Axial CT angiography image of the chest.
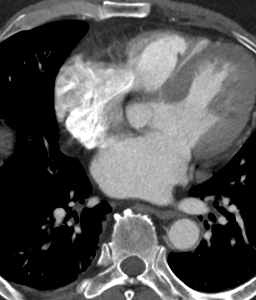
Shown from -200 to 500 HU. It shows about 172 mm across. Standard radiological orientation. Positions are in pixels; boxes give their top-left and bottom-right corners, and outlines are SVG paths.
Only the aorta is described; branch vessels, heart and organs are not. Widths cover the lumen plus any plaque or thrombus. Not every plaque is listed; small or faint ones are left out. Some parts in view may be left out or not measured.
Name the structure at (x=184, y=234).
Contrast-filled lumen of the descending aorta.
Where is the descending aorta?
x1=169 y1=219 x2=200 y2=251.
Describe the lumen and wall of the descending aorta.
Contrast-filled lumen: near 280 HU.
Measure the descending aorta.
Diameter about 21 mm.
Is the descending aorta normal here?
No aneurysm, dissection or stenosis.